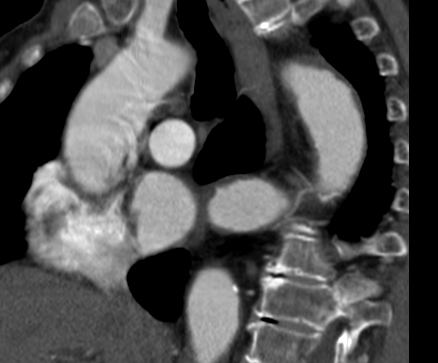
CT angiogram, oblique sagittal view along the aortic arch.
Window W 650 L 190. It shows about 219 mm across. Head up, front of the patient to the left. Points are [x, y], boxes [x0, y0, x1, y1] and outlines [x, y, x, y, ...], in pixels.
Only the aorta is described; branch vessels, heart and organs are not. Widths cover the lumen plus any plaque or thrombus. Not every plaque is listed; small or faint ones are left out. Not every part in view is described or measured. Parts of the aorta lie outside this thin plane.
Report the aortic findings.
Aorta from the ascending part to the arch outline [152, 33, 160, 33, 166, 43, 186, 55, 185, 71, 151, 109, 135, 141, 115, 169, 115, 177, 107, 179, 107, 187, 98, 192, 86, 189, 77, 181, 65, 154, 70, 118, 90, 83, 131, 44, 126, 38]: no dissection or stenosis seen; the true width is hard to judge on this cut, up to about 34 mm wide on this picture.
Descending aorta outline [296, 58, 315, 58, 331, 66, 360, 101, 358, 114, 364, 128, 360, 164, 346, 189, 325, 200, 321, 195, 332, 191, 322, 190, 323, 181, 312, 177, 318, 169, 306, 124, 285, 95, 284, 71]: single lumen, without dissection or stenosis; this cut does not show the true width, up to about 28 mm wide on this picture. Contrast-filled lumen: [331, 116], about 300 HU. Non-calcified plaque or thrombus: [290, 93]; [309, 63]; [317, 161].
Descending aorta outline [226, 178, 255, 178, 257, 181, 268, 183, 287, 201, 287, 204, 273, 219, 258, 226, 264, 228, 263, 230, 216, 229, 221, 226, 214, 223, 209, 212, 204, 212, 203, 200, 214, 183, 224, 181]: no aneurysm, dissection or stenosis, up to about 26 mm wide on this picture. Non-calcified plaque or thrombus: outline [212, 188, 216, 188, 217, 191, 209, 203, 209, 211, 204, 212, 203, 200, 209, 196]; outline [226, 178, 236, 178, 237, 181, 224, 187, 220, 183].
Aorta from the descending thoracic part to the diaphragm outline [208, 270, 223, 273, 236, 285, 238, 322, 232, 337, 220, 353, 223, 356, 220, 362, 187, 362, 190, 359, 188, 348, 193, 344, 189, 330, 189, 298, 201, 273]: single lumen, without dissection or stenosis; this cut does not show the true width, only partly in this plane. Non-calcified plaque or thrombus: [193, 357]; [217, 360]. Wall calcification: [234, 288].